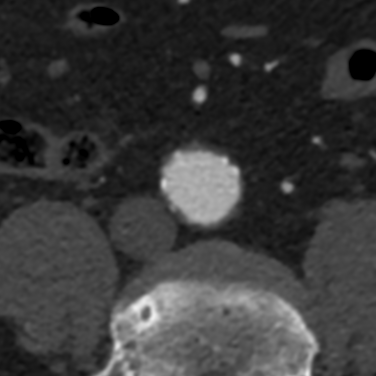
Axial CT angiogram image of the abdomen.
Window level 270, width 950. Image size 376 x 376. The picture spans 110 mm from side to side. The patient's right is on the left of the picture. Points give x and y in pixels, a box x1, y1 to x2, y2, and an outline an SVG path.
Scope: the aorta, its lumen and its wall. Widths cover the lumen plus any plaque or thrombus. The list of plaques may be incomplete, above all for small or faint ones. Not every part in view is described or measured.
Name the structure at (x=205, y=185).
Contrast-filled lumen of the abdominal aorta.
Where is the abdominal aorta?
x1=161 y1=152 x2=238 y2=222.
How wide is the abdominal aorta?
About 22 mm across.
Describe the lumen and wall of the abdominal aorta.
Contrast-filled lumen: about 420 HU.
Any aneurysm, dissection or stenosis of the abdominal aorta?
Not aneurysmal, dissected or narrowed.